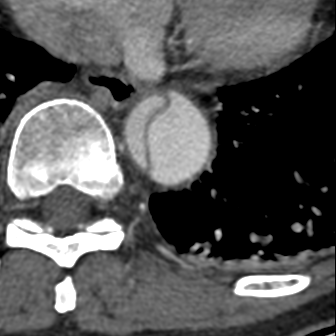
Transverse CT angiogram image through the chest.
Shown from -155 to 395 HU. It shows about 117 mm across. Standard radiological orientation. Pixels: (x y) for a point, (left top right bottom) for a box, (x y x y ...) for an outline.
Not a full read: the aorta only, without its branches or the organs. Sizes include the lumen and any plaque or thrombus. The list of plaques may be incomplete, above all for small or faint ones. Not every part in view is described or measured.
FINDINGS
Descending aorta (127 95 209 183): dissected, with a true and a false lumen, measuring 31 by 28 mm. True lumen: (135 130), along the right wall. False lumen: (180 143), on the left posterior side, near 240 HU.
Conclusion:
Dissection of the descending aorta.